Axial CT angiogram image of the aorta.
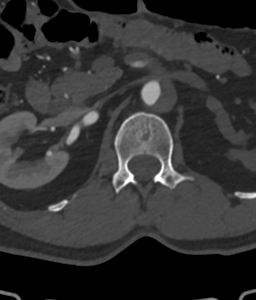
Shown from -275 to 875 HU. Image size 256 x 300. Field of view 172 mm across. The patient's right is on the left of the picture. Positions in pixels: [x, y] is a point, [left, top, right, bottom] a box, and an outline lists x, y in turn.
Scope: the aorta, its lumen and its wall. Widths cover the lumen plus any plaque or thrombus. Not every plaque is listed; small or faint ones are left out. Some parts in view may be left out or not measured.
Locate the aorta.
[142, 78, 175, 110].
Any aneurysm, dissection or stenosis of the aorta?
Dissected, with a true and a false lumen.
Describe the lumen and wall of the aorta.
True lumen: [151, 92], along the right wall. False lumen: [166, 100], on the left side, about 60 HU.
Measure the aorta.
Measuring 24 by 22 mm.